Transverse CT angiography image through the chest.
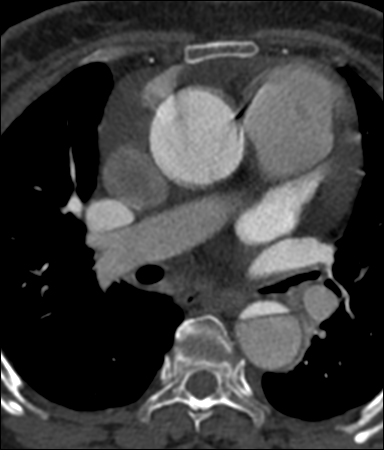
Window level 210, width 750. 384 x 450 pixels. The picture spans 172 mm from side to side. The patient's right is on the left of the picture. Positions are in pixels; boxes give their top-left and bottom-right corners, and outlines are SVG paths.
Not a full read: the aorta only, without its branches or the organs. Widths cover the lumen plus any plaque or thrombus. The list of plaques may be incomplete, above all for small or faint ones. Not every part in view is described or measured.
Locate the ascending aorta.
x1=149 y1=87 x2=245 y2=186.
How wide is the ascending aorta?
About 43 mm across.
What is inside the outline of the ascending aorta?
True lumen: outline M231 113H234L233 120L236 123L243 124V148L212 183L180 185V182L215 150L216 134L224 118Z, along the left posterior wall. False lumen: (x=185, y=132), near 320 HU.
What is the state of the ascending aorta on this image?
Dissected, with a true and a false lumen.
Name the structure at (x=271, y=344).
False lumen of the descending aorta.
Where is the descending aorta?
x1=236 y1=300 x2=300 y2=368.
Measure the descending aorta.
Measuring 32 by 28 mm.
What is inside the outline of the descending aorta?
True lumen: outline M258 300H275L284 305L288 312L277 318L268 319L267 316L266 320L242 314L247 305Z, along the anterior wall, about 400 HU. False lumen: (x=271, y=344), about 210 HU.
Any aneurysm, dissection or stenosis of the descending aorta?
Dissected, with a true and a false lumen.
The ascending aorta is involved: Stanford type A.